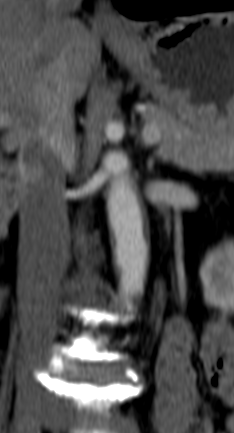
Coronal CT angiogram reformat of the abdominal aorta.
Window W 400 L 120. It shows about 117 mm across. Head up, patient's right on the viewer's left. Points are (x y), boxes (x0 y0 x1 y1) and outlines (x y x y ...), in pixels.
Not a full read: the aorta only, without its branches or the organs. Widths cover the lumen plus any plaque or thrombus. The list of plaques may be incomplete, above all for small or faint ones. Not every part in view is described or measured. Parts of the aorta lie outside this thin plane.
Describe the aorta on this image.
Abdominal aorta outline (111 152 119 152 125 164 126 168 123 172 137 202 142 238 146 247 140 288 131 295 122 293 122 270 116 257 116 235 109 215 109 200 114 175 108 174 105 157): not aneurysmal, dissected or narrowed, only partly in this plane.